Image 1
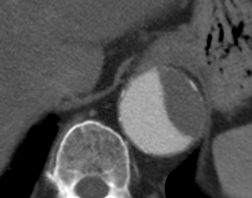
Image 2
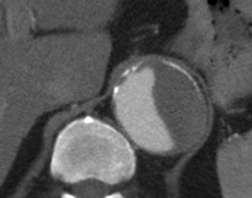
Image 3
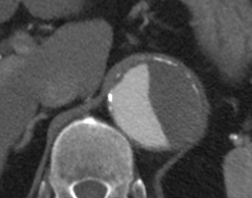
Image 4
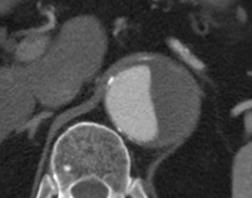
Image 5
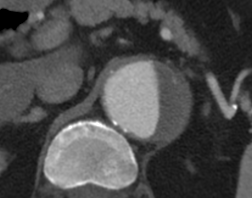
Axial CT angiogram series of the aorta from top to bottom.
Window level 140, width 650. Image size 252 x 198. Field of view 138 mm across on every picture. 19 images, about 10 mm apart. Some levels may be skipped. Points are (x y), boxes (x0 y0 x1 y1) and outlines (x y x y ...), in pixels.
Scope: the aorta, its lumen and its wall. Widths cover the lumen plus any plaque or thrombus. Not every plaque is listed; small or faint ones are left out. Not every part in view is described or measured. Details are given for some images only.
Image 5. Aorta (105 60 188 140): aneurysm, diameter about 46 mm. Contrast-filled lumen: (132 97), along the right wall. Non-calcified plaque or thrombus: (131 135), on the posterior side; (173 99), on the left side.
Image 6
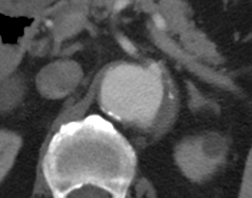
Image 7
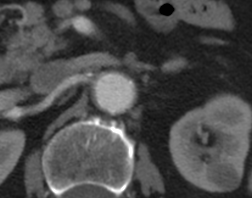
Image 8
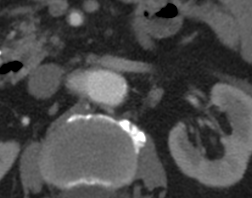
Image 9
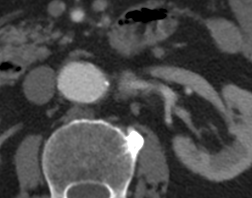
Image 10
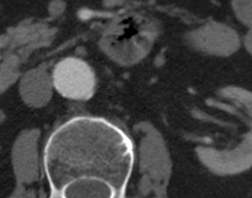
Image 6. Aorta (100 64 171 127): aneurysmal, measuring 41 by 34 mm. Contrast-filled lumen: (131 92). Non-calcified plaque or thrombus: (162 110), along the left posterior wall. Wall calcification: (110 113), on the right posterior side.
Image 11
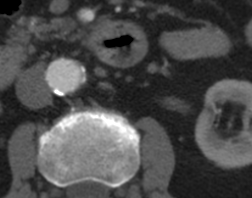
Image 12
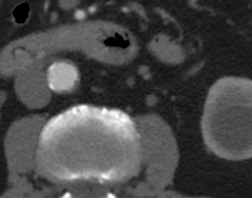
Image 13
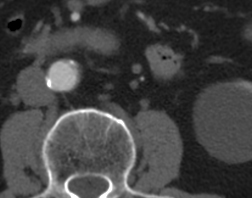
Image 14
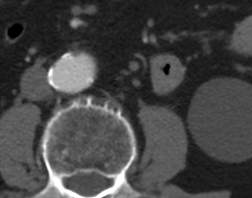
Image 14. Abdominal aorta (49 55 93 91): single lumen, without aneurysm or stenosis, short axis about 20 mm (oblique cut). Wall calcification: (50 73), on the right side; (65 56), along the anterior wall.
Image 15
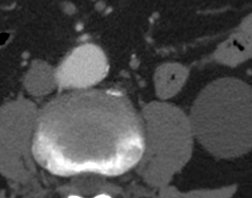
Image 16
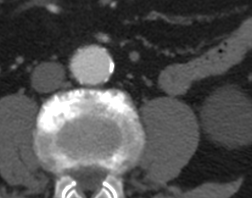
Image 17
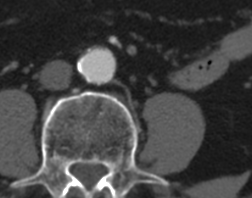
Image 15. Abdominal aorta (57 44 106 87): not aneurysmal, dissected or narrowed, about 22 mm wide, cut at a slant.
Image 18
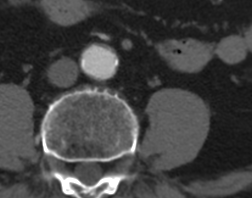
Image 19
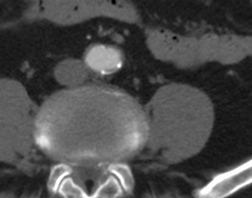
Image 18. Abdominal aorta (82 44 116 77): not aneurysmal, dissected or narrowed, measuring 20 by 19 mm. Non-calcified plaque or thrombus: (104 46), on the left anterior side.
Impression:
Aneurysm of the aorta, seen from images 1 to 6, widest on image 2 (short axis about 50 mm). Mild dilatation of the abdominal aorta, seen on image 7. Calcified plaque and non-calcified plaque or thrombus.